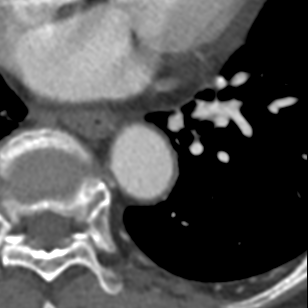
CT angiogram of the chest, axial slice.
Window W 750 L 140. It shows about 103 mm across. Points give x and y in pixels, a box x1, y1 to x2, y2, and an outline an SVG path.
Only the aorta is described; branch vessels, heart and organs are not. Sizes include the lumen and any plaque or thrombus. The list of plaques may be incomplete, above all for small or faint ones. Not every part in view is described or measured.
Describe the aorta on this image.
Descending aorta: x1=113 y1=129 x2=171 y2=195
- finding: no aneurysm, dissection or stenosis
- size: about 19 mm wide, cut at a slant